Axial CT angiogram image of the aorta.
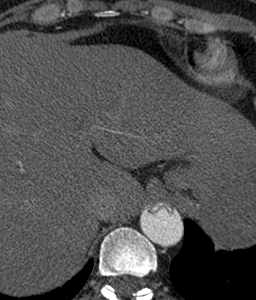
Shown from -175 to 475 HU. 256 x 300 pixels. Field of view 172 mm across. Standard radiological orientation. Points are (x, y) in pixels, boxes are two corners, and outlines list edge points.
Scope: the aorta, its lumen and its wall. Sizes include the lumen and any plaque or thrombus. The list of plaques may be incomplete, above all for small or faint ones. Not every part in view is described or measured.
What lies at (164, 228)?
False lumen of the aorta.
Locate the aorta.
(141, 203)-(182, 245).
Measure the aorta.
About 26 mm wide, cut at a slant.
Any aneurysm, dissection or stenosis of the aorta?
Dissected, with a true and a false lumen.
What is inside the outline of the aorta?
True lumen: outline (157, 203) (163, 204) (155, 213) (152, 213) (152, 207), on the anterior side, about 210 HU. False lumen: (164, 228), near 300 HU.